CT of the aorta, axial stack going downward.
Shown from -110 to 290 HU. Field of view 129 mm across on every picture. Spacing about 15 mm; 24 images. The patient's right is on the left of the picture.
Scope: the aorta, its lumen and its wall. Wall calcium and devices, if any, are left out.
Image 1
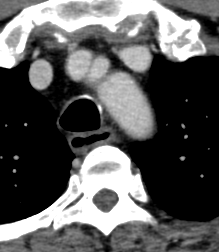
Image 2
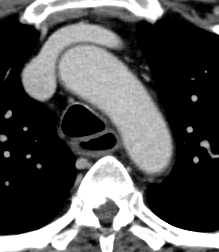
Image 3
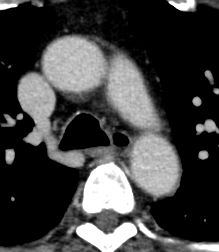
Images 1-3 pass through the ascending aorta, aortic arch and descending thoracic aorta.
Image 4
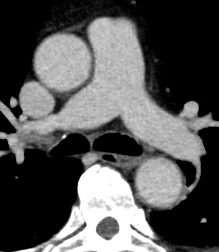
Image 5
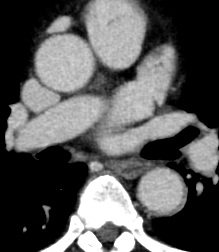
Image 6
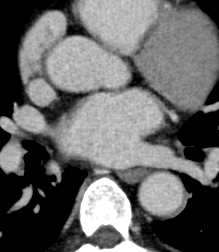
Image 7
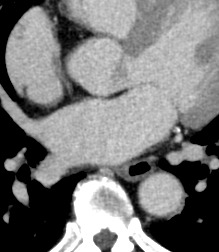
Images 4-7 pass through the ascending aorta and descending thoracic aorta.
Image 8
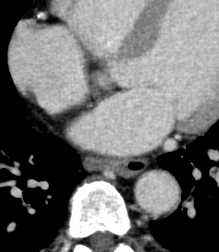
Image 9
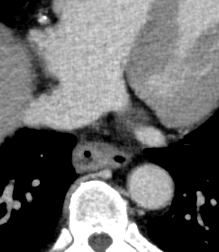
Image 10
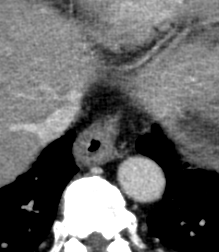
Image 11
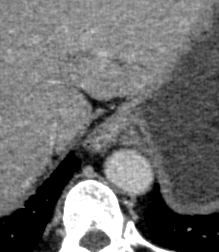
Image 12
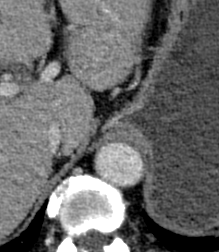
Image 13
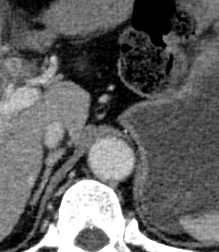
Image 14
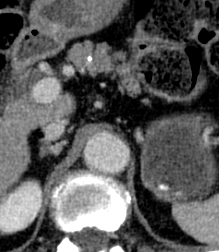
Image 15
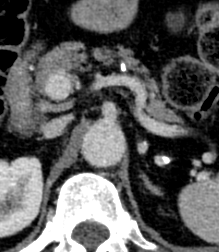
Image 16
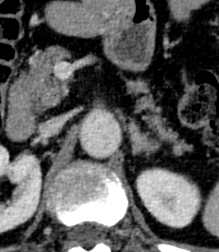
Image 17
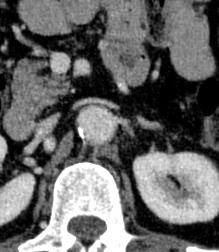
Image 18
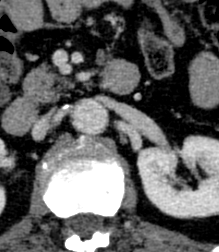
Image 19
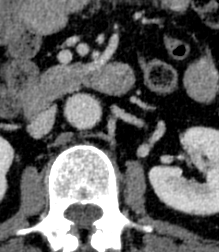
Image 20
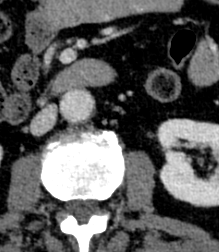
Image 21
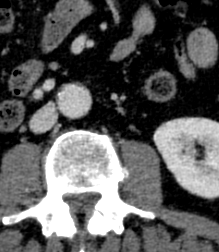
Images 19 to 21: abdominal aorta.
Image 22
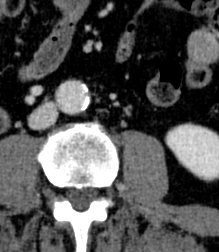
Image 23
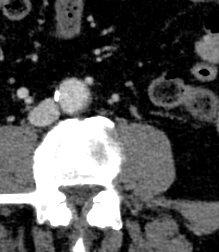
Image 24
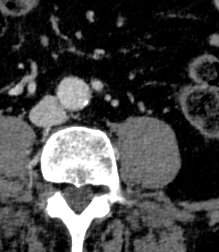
Images 22 to 24: abdominal aorta and aortic bifurcation.
IMPRESSION
Contrast-enhanced, venous phase. The aortic blood measures about 180 HU. No aneurysm or dissection.